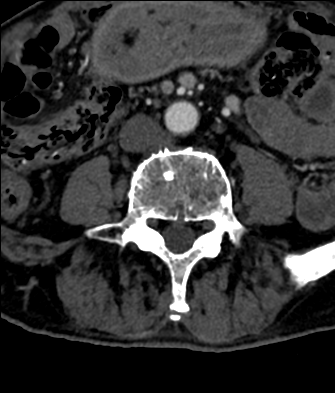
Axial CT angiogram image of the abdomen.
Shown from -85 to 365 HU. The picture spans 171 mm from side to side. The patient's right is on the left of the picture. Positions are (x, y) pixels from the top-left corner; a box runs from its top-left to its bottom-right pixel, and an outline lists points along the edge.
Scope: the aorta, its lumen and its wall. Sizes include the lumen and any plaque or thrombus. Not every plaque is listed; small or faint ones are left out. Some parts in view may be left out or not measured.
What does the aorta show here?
[{"segment": "abdominal aorta", "location": "(166, 102)-(195, 131)", "finding": "single lumen, without aneurysm or stenosis", "size": "measuring 17 by 15 mm"}]